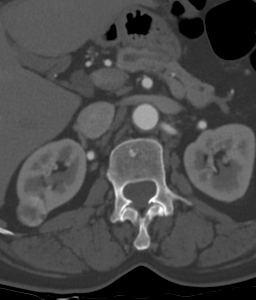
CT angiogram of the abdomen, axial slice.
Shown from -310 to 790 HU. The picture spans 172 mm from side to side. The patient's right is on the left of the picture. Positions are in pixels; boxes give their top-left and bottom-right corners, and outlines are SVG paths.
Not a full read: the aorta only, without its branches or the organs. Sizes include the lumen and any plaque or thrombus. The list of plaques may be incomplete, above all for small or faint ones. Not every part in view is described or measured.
Findings:
Abdominal aorta x1=133 y1=104 x2=157 y2=129: not aneurysmal, dissected or narrowed, measuring 18 by 17 mm. Contrast-filled lumen: near 400 HU.
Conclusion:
No aneurysm, dissection or stenosis here.